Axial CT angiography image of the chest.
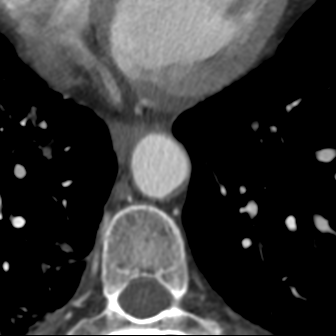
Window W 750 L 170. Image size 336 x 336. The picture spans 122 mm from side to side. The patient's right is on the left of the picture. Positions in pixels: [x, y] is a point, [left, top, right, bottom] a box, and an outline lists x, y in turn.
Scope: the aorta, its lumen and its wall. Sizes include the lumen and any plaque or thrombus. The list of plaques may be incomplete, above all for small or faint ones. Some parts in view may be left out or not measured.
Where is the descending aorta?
[131, 134, 187, 197].
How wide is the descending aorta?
Measuring 24 by 21 mm.
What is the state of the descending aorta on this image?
Single lumen, without aneurysm or stenosis.
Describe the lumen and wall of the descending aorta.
Patent lumen: about 350 HU.